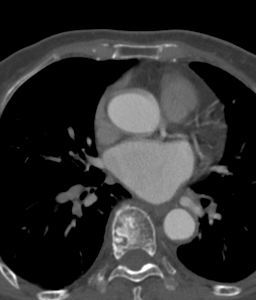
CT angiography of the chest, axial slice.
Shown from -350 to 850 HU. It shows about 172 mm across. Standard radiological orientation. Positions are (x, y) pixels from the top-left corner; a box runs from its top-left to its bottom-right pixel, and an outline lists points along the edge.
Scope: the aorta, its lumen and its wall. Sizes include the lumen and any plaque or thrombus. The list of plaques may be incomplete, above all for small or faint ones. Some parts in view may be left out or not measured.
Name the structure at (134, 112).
Patent lumen of the proximal ascending aorta.
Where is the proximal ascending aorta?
Outline (134, 89) (140, 89) (150, 93) (157, 102) (160, 110) (161, 122) (149, 135) (135, 135) (118, 129) (111, 122) (107, 113) (107, 106) (116, 92).
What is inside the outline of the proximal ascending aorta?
Patent lumen: near 420 HU.
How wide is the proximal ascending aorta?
About 34 mm across.
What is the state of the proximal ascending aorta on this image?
Single lumen, without aneurysm or stenosis.
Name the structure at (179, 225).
Patent lumen of the descending thoracic aorta.
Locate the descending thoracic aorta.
Outline (175, 208) (184, 209) (194, 220) (194, 231) (188, 238) (171, 239) (164, 232) (164, 219) (166, 215).
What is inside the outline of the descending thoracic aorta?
Patent lumen: near 450 HU.
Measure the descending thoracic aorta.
About 22 mm across.
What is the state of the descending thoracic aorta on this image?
No aneurysm, dissection or stenosis.